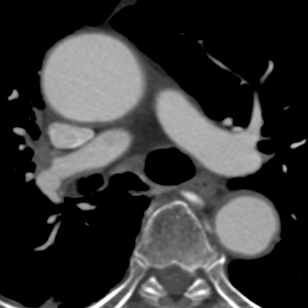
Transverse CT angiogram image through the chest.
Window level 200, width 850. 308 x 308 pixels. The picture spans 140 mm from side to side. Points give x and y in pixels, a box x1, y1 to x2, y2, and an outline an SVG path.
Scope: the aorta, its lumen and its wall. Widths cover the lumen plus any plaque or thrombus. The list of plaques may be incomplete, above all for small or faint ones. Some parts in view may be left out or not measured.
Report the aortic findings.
Ascending aorta: x1=43 y1=34 x2=143 y2=121
- finding: mild dilatation
- size: about 43 mm across
- contrast-filled lumen: near 350 HU
Descending aorta: x1=215 y1=192 x2=280 y2=257
- finding: not aneurysmal, dissected or narrowed
- size: diameter about 30 mm
- contrast-filled lumen: near 330 HU
- non-calcified wall material: (x=273, y=242), on the left posterior side